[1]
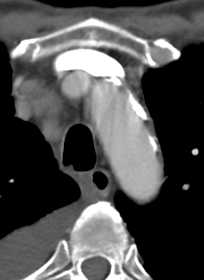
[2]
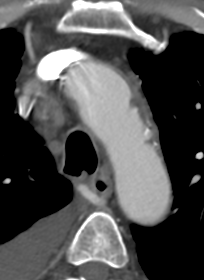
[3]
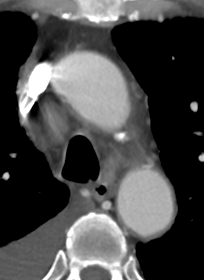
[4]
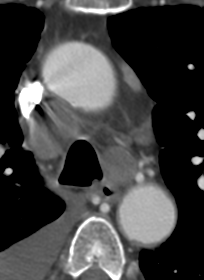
Consecutive axial CT angiography images running from head to feet.
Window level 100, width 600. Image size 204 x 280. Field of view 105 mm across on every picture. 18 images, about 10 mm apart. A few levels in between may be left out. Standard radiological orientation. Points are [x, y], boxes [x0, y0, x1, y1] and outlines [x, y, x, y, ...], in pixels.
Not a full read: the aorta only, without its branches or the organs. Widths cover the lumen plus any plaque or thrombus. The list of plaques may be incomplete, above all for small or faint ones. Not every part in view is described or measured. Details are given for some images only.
Image 1. Aortic arch outline [81, 72, 88, 72, 97, 77, 113, 76, 121, 82, 122, 91, 129, 92, 132, 99, 142, 108, 144, 112, 142, 126, 149, 135, 156, 137, 155, 157, 159, 167, 156, 190, 150, 197, 136, 199, 128, 194, 120, 183, 93, 118, 92, 93, 79, 88]: not aneurysmal, dissected or narrowed, cut lengthwise, about 24 mm wide. Calcified plaque: [139, 111]; [153, 143].
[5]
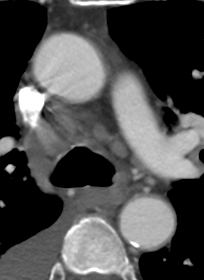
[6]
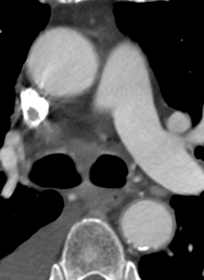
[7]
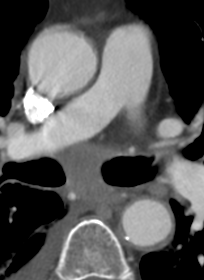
Image 5. Ascending aorta [34, 34, 104, 100]: borderline calibre; not dissected or narrowed, measuring 37 by 32 mm. Descending thoracic aorta [120, 198, 173, 248]: not aneurysmal, dissected or narrowed, measuring 28 by 26 mm. Calcified plaque: [135, 244], along the right posterior wall.
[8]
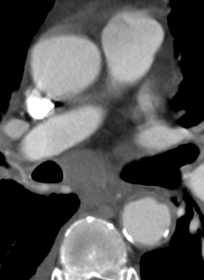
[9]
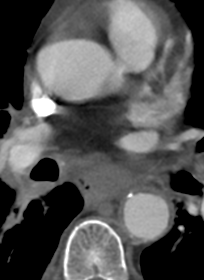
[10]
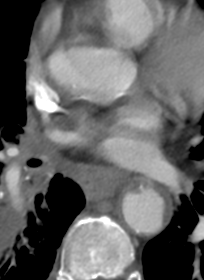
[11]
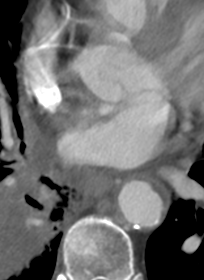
Image 8. Proximal ascending aorta [31, 31, 96, 100]: slightly wide (borderline), with no dissection or stenosis, measuring 39 by 33 mm. Descending thoracic aorta [119, 192, 174, 248]: not aneurysmal, dissected or narrowed, about 29 mm across. Lumen: [146, 220]. Non-calcified wall material: [159, 199], along the anterior wall; [172, 220], on the left side. Calcified plaque: [129, 238], on the right posterior side; [166, 233], along the left posterior wall.
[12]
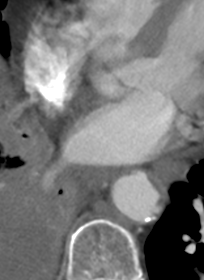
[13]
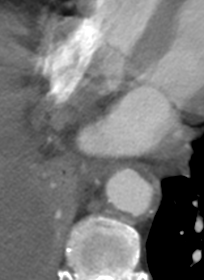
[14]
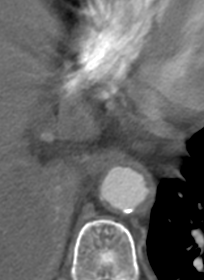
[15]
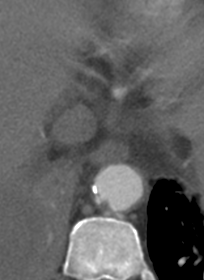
Image 15. Aorta [93, 161, 148, 214]: not aneurysmal, dissected or narrowed, 29 x 28 mm. Lumen: [120, 186]. Non-calcified wall material: [105, 204], on the right posterior side; [144, 194], on the left side. Calcified plaque: [94, 189], on the right side.
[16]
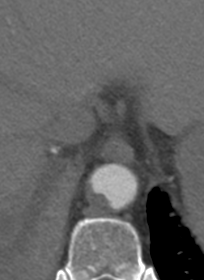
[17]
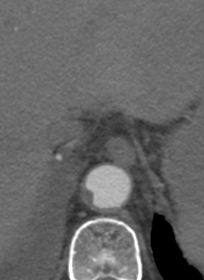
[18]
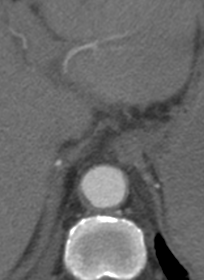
Image 17. Aorta [84, 161, 136, 214]: not aneurysmal, dissected or narrowed, diameter about 28 mm. Lumen: [110, 186]. Non-calcified wall material: [89, 196], nearly circumferential.
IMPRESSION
Borderline calibre of the ascending aorta, seen from images 5 to 9. No dissection or stenosis on these images. Atherosclerosis, with calcified plaque and non-calcified plaque or thrombus.